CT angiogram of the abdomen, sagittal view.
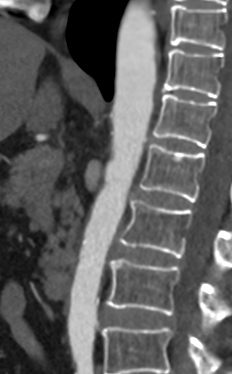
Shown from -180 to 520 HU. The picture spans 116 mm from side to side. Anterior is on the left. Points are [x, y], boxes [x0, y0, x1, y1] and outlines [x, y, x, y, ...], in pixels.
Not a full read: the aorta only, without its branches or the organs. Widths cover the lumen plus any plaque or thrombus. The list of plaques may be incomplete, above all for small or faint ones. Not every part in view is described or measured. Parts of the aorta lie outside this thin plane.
FINDINGS
Aorta from the descending thoracic part to the abdominal part outline [131, 4, 143, 4, 153, 24, 152, 109, 101, 269, 92, 350, 74, 352, 68, 332, 72, 276, 111, 161, 106, 146, 113, 141, 110, 115, 117, 92, 119, 31]: not aneurysmal, dissected or narrowed, cut off-center by this plane.
Impression:
No aneurysm, dissection or stenosis here.